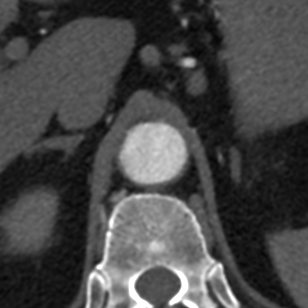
Axial CT angiography image of the abdomen.
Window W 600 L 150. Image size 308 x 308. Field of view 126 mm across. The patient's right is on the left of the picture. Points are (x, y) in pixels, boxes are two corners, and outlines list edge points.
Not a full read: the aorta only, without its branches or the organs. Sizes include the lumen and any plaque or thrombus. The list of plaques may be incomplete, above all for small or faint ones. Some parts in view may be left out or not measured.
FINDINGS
Abdominal aorta outline (156, 122) (168, 123) (180, 134) (185, 145) (185, 161) (172, 179) (161, 183) (140, 184) (127, 175) (120, 159) (120, 151) (130, 128) (140, 123): wider than usual, diameter about 27 mm.
IMPRESSION
Mild dilatation of the abdominal aorta.